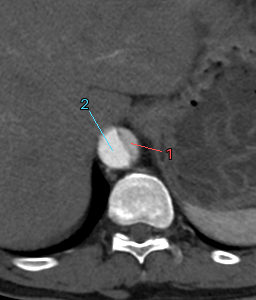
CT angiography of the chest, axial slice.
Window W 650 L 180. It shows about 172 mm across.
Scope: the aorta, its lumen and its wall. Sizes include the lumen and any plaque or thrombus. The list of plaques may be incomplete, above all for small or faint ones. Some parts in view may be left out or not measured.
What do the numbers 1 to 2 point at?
1. True lumen of the descending thoracic aorta.
2. False lumen of the descending thoracic aorta.
Dissection of the descending thoracic aorta.